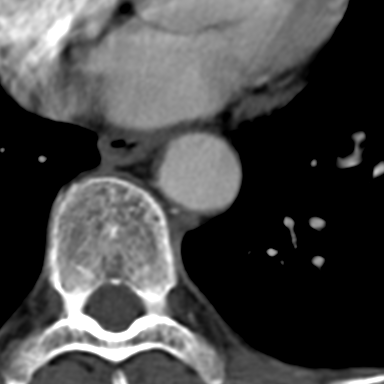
CT angiogram of the chest, axial slice.
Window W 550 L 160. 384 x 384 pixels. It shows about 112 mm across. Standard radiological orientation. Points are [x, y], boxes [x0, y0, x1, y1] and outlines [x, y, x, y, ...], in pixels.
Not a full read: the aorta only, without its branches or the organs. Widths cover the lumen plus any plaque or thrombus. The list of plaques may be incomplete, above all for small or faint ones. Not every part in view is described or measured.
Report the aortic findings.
Descending aorta: [153, 133, 240, 210]
- finding: single lumen, without aneurysm or stenosis
- size: measuring 26 by 22 mm